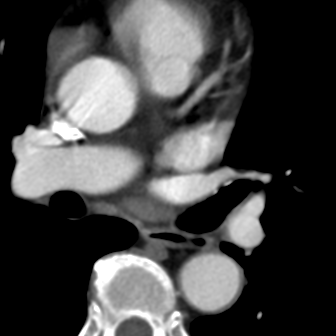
Axial CT angiogram image of the chest.
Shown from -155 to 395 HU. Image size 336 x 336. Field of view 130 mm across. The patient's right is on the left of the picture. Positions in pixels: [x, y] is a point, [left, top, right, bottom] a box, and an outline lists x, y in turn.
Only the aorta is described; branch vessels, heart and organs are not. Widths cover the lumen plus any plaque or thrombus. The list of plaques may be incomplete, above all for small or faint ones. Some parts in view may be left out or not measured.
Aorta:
Ascending aorta [57, 57, 136, 132]: no aneurysm, dissection or stenosis, diameter about 30 mm.
Descending aorta [182, 255, 238, 309]: no aneurysm, dissection or stenosis, diameter about 22 mm.
IMPRESSION
No aneurysm, dissection or stenosis here.